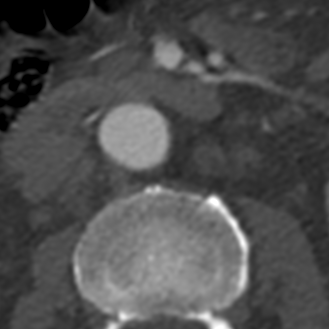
Transverse CT angiography image through the abdomen.
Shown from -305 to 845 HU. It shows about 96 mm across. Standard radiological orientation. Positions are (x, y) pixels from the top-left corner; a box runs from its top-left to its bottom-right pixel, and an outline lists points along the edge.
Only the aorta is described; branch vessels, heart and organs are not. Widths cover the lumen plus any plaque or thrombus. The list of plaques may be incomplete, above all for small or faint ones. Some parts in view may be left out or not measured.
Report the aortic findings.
Abdominal aorta (101, 107)-(165, 166): single lumen, without aneurysm or stenosis, about 18 mm across. Patent lumen: about 400 HU.